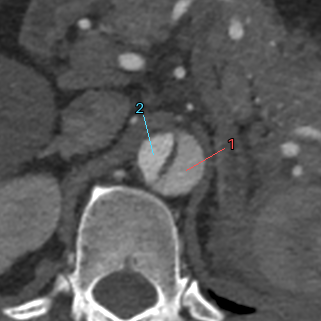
Axial CT angiography image of the aorta.
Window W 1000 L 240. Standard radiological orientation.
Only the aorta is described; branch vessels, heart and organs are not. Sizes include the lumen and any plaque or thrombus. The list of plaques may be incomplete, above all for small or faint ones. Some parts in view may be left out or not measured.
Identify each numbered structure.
1. False lumen of the aorta.
2. True lumen of the aorta.
Dissection of the aorta.